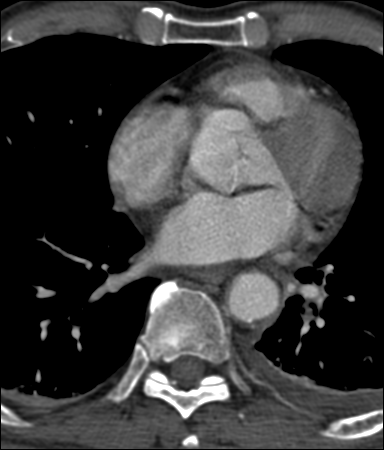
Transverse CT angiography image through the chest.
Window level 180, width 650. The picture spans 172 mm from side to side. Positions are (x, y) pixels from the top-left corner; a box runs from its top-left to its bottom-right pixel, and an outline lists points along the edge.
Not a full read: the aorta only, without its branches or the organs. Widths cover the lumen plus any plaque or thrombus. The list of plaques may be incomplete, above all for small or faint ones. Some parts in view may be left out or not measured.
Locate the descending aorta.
Outline (249, 272) (263, 273) (278, 288) (279, 304) (264, 323) (246, 323) (232, 315) (228, 309) (228, 293) (233, 282) (242, 273).
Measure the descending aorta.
About 24 mm across.
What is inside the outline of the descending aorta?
Patent lumen: near 270 HU.
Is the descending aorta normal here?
Not aneurysmal, dissected or narrowed.